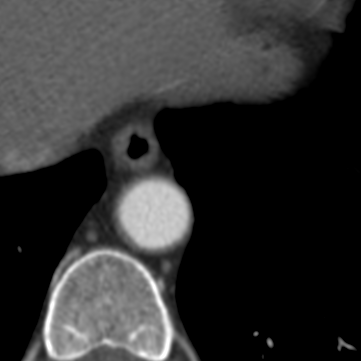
Transverse CT angiography image through the chest.
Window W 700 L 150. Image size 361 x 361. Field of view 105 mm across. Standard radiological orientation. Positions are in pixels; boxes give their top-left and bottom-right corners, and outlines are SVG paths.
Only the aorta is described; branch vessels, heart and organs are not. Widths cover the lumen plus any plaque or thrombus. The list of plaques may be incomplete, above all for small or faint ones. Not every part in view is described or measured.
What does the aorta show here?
Descending thoracic aorta: outline M144 181L172 185L187 204V225L170 244L140 246L121 223L123 197Z
- finding: unremarkable
- size: measuring 20 by 19 mm
- contrast-filled lumen: about 340 HU